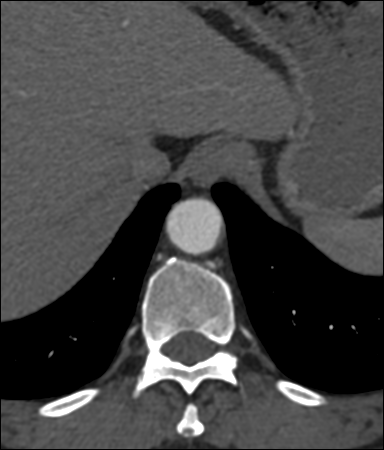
CT angiography of the chest, axial slice.
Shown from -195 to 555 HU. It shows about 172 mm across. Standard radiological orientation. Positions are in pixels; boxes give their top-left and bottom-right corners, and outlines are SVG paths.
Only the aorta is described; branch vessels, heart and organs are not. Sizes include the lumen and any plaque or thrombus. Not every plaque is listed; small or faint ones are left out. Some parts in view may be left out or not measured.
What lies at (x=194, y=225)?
Patent lumen of the descending thoracic aorta.
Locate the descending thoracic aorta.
Outline M186 201H206L218 213L224 225L225 236L215 249L188 251L171 237L168 230L171 213Z.
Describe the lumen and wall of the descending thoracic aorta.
Patent lumen: near 310 HU. Non-calcified wall material: outline M221 225H224L225 229L224 240L212 249Z, on the left posterior side, about 60 HU.
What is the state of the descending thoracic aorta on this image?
Not aneurysmal, dissected or narrowed.
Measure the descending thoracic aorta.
26 x 23 mm.